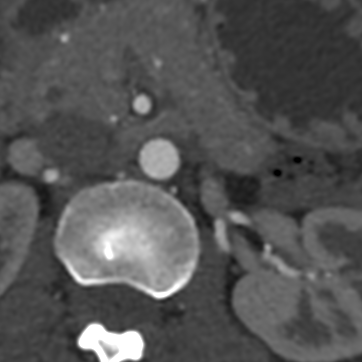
CT angiography of the abdomen, axial slice.
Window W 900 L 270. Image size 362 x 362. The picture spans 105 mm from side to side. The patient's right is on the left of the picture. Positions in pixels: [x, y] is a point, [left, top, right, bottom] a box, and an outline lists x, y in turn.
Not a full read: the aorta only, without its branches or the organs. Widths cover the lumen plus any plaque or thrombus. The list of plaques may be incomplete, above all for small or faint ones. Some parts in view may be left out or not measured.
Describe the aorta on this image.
Abdominal aorta outline [149, 143, 168, 143, 173, 148, 175, 167, 168, 174, 151, 176, 144, 169, 142, 150]: unremarkable, 10 x 10 mm.